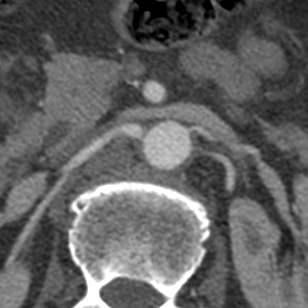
CT angiography of the abdomen, axial slice.
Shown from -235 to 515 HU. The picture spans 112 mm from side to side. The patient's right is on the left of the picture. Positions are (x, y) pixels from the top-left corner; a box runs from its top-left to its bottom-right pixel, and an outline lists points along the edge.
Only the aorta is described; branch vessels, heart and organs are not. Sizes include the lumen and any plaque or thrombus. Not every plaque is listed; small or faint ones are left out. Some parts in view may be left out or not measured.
Findings:
Abdominal aorta (128, 120)-(191, 168): not aneurysmal, dissected or narrowed, short axis about 17 mm (oblique cut).
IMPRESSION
No aneurysm, dissection or stenosis here.